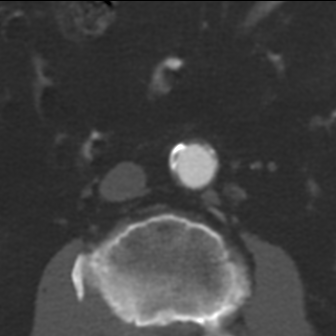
CT angiogram of the abdomen, axial slice.
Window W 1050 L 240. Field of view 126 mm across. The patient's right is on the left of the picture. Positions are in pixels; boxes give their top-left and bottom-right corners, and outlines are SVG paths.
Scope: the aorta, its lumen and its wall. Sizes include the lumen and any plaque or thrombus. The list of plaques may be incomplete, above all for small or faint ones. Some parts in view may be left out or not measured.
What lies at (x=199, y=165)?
Patent lumen of the abdominal aorta.
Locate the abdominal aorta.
x1=169 y1=143 x2=216 y2=188.
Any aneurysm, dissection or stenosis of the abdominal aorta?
Not aneurysmal, dissected or narrowed.
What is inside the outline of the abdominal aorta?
Patent lumen: outline M188 144H208L216 153L214 175L200 188H191L181 182L182 157Z, near 470 HU. Wall calcification: (x=179, y=147), along the right anterior wall.
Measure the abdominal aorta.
Measuring 19 by 17 mm.